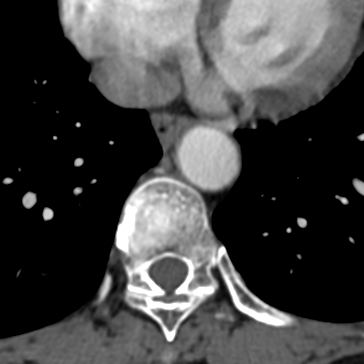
Axial CT angiography image of the aorta.
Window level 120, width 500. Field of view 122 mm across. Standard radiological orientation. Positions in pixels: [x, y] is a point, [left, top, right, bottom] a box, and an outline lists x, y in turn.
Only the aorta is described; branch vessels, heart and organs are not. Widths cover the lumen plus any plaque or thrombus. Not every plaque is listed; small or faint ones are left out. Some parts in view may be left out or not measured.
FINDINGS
Aorta [179, 127, 234, 188]: no aneurysm, dissection or stenosis, diameter about 20 mm.
Summary:
No aneurysm, dissection or stenosis here.